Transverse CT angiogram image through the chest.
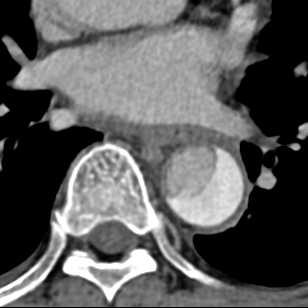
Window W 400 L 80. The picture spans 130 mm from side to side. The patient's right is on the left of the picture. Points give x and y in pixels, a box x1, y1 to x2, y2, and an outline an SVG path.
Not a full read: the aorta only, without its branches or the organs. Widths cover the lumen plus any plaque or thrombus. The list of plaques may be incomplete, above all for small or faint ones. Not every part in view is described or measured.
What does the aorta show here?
Descending aorta x1=168 y1=148 x2=243 y2=226: dissection, about 33 mm across. True lumen: outline M198 148H205L211 153V163L208 164L211 167L210 181L195 196H176L168 188V170L173 165V157L183 154L186 149Z, along the right anterior wall. False lumen: outline M215 148L223 149L237 164L243 191L233 212L221 223L200 226L180 217L169 205L168 195L170 193L176 197H195L200 194L211 181L214 166L212 162L217 159Z, along the left posterior wall, near 210 HU.